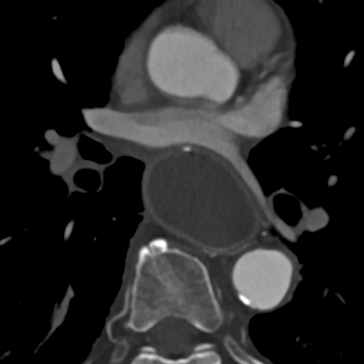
Axial CT angiography image of the chest.
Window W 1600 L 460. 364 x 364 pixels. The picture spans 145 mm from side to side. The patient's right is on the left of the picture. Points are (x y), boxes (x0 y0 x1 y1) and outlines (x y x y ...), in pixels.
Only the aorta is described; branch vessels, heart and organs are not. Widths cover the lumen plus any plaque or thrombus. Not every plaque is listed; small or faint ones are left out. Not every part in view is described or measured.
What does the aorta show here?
Proximal ascending aorta: (146 27 238 105)
- finding: single lumen, without dissection or stenosis; this cut does not show the true width
- size: about 27 mm wide, cut at a slant
Descending thoracic aorta: (232 249 292 309)
- finding: not aneurysmal, dissected or narrowed
- size: diameter about 25 mm
- patent lumen: about 670 HU
- calcified plaque: (245 300), on the right posterior side